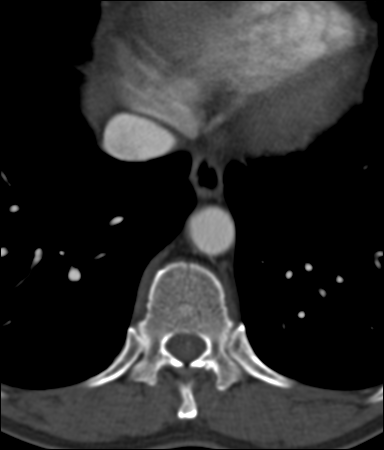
Transverse CT angiography image through the chest.
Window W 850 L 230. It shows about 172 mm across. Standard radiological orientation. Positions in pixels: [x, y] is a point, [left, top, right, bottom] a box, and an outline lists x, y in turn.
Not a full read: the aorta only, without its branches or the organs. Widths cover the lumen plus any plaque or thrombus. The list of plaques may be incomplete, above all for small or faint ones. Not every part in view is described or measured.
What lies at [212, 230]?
Patent lumen of the descending thoracic aorta.
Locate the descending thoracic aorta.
[186, 207, 233, 254].
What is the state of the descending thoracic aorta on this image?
Single lumen, without aneurysm or stenosis.
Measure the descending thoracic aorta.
Measuring 22 by 21 mm.
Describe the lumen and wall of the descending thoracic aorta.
Patent lumen: about 320 HU.